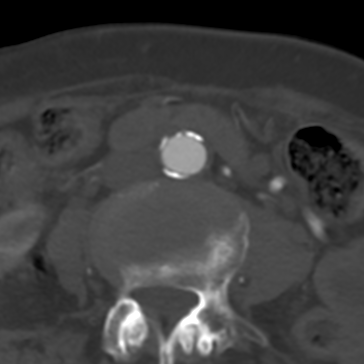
Axial CT angiogram image of the abdomen.
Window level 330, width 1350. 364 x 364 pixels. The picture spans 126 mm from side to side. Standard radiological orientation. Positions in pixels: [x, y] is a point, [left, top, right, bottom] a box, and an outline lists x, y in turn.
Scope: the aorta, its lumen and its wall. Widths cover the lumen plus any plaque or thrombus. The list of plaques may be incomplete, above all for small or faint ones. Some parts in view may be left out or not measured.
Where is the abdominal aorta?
Outline [177, 131, 197, 133, 203, 139, 205, 150, 203, 164, 185, 180, 175, 180, 164, 172, 162, 141].
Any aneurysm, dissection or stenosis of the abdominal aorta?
Not aneurysmal, dissected or narrowed.
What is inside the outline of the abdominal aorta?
Lumen: [184, 155]. Wall calcification: [174, 174], on the posterior side; [197, 137], along the left anterior wall.
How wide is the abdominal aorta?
Measuring 18 by 15 mm.